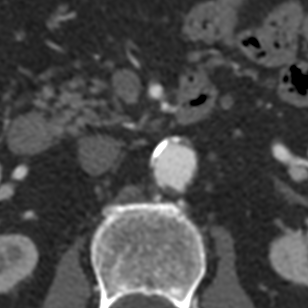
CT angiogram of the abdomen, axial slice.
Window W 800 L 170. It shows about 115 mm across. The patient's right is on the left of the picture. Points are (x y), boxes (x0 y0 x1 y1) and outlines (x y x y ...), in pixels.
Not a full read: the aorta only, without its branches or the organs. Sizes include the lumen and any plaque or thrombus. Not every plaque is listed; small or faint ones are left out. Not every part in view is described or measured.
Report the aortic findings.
Abdominal aorta: (150 137 194 190)
- finding: not aneurysmal, dissected or narrowed
- size: measuring 21 by 17 mm
- lumen: (174 165)
- wall calcification: (159 149), along the right anterior wall